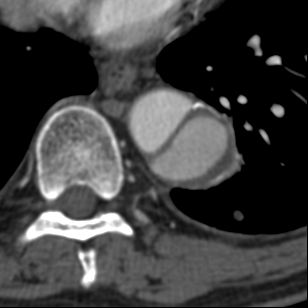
Axial CT angiography image of the chest.
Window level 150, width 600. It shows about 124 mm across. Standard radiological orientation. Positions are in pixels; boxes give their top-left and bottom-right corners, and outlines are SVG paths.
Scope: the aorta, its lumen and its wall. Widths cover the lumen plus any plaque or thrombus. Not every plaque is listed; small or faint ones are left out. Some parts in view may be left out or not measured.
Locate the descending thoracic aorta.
Outline M159 88L175 90L212 108L229 129L232 157L217 180L205 184H185L165 179L152 171L148 155L137 146L130 132L128 112L142 95Z.
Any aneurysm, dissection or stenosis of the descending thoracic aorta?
Dissection, with two lumens.
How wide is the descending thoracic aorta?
About 33 mm wide, cut at a slant.
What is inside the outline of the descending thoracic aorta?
True lumen: outline M159 88L175 90L189 98L184 103L187 114L175 131L147 154L137 146L130 132L128 112L142 95Z, along the right anterior wall. False lumen: outline M198 115L215 118L227 128V145L222 155L205 174L192 179L175 182L155 174L150 167L152 160L172 143L173 137L186 122Z, on the left posterior side, near 180 HU. Non-calcified plaque or thrombus: outline M229 135L232 137V157L225 170L222 169L214 175V180L205 184H186L185 181L205 175L215 165L225 152Z, along the left posterior wall, about 30 HU.